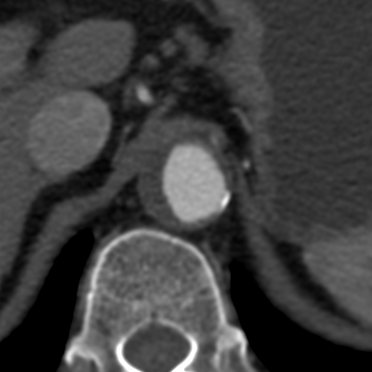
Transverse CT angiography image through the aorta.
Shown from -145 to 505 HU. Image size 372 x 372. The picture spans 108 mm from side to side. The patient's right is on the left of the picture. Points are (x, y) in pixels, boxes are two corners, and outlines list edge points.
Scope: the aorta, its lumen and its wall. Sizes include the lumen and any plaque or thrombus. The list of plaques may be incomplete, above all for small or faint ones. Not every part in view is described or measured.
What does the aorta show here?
Aorta: (140, 139)-(231, 228)
- finding: no aneurysm, dissection or stenosis
- size: about 26 mm across
- lumen: outline (186, 144) (202, 148) (224, 177) (225, 191) (217, 209) (196, 221) (181, 221) (163, 189) (163, 171) (169, 156) (177, 146)
- non-calcified plaque or thrombus: outline (163, 146) (171, 146) (172, 150) (162, 171) (162, 189) (173, 214) (181, 222) (192, 222) (191, 228) (168, 226) (142, 200) (142, 167), on the right side; outline (192, 139) (207, 141) (224, 156) (231, 172) (229, 187) (225, 186) (225, 177) (215, 160) (202, 147) (193, 145), on the left anterior side
- calcified plaque: (224, 201), along the left posterior wall